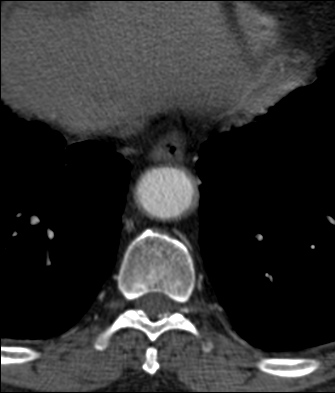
Transverse CT angiogram image through the chest.
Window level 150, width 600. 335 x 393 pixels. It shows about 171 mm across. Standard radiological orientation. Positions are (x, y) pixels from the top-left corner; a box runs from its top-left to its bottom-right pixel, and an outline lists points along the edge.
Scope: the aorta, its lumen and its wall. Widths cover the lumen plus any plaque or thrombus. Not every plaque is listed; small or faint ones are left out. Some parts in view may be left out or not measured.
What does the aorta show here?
[{"segment": "descending thoracic aorta", "location": "outline (160, 168) (179, 170) (192, 184) (192, 198) (189, 205) (177, 215) (168, 218) (151, 214) (140, 202) (138, 194) (139, 183) (143, 177) (152, 169)", "finding": "not aneurysmal, dissected or narrowed", "size": "diameter about 27 mm"}]